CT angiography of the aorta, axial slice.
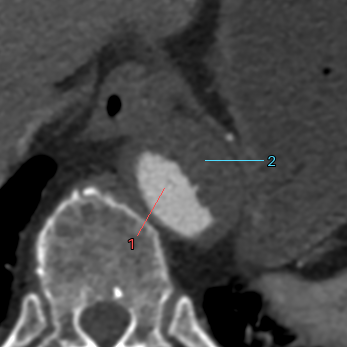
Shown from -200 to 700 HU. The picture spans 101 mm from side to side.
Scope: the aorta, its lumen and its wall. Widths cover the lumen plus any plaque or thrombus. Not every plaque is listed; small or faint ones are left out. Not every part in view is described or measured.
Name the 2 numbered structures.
1. Contrast-filled lumen of the aorta.
2. Wall thickening in the aorta.
Non-enhancing wall thickening of the aorta.